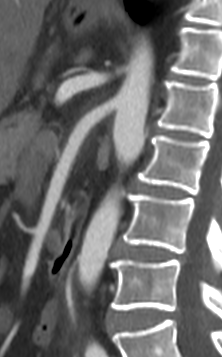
CT angiogram of the abdomen, sagittal view.
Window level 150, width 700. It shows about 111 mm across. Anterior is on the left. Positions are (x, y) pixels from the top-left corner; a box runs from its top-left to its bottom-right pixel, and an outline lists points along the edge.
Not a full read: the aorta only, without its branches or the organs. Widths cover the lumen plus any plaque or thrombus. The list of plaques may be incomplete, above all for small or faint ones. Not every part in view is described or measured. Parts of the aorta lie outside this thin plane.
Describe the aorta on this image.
Aorta from the diaphragm to the abdominal part (110, 47)-(150, 161): single lumen, without aneurysm or stenosis, up to about 16 mm wide on this picture.
Abdominal aorta outline (108, 199) (114, 199) (116, 202) (118, 209) (116, 226) (99, 272) (92, 283) (85, 283) (81, 279) (79, 258) (76, 253) (80, 249) (94, 215): single lumen, without aneurysm or stenosis, greatest width here about 14 mm.